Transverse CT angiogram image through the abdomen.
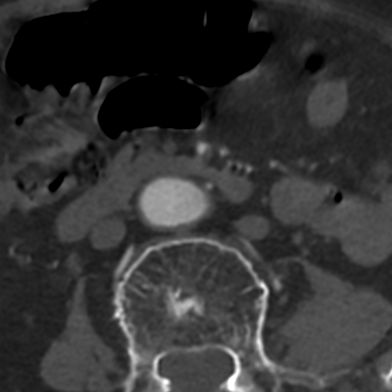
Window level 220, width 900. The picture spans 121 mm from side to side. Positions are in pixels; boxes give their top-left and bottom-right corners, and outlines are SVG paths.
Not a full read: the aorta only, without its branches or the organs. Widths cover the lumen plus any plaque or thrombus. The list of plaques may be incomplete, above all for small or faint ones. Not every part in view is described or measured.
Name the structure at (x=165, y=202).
Lumen of the abdominal aorta.
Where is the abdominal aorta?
Outline M160 180L185 182L193 189L197 202L193 218L156 223L146 214L144 194Z.
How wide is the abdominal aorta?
17 x 14 mm.
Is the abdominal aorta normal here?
Not aneurysmal, dissected or narrowed.
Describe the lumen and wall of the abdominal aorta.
Lumen: about 320 HU.